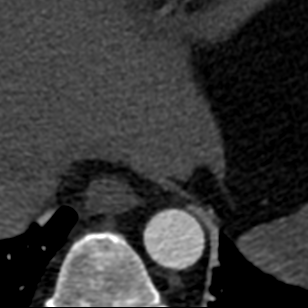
Transverse CT angiogram image through the chest.
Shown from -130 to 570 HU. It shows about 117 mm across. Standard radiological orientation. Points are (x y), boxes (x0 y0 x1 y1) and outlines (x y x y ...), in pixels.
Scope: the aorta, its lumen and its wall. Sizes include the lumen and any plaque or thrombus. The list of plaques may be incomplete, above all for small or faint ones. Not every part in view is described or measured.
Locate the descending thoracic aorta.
(143 209 204 268).
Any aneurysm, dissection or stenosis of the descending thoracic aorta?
No aneurysm, dissection or stenosis.
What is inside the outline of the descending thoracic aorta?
Lumen: near 330 HU.
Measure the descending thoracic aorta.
Diameter about 23 mm.